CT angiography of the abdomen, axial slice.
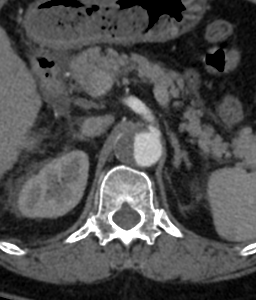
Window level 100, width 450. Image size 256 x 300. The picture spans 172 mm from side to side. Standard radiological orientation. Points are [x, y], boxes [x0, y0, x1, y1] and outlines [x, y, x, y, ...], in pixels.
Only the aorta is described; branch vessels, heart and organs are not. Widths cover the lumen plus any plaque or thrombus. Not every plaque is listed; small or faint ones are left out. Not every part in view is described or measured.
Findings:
Abdominal aorta outline [131, 126, 152, 126, 159, 132, 161, 154, 150, 165, 131, 166, 126, 164, 117, 154, 116, 141, 120, 133]: dissection, diameter about 30 mm. True lumen: outline [149, 126, 154, 127, 159, 132, 158, 137, 161, 145, 161, 154, 150, 165, 139, 165, 133, 154, 134, 137, 136, 134, 142, 132, 152, 137, 153, 135], on the left side. Non-calcified wall material: outline [131, 126, 141, 126, 148, 130, 136, 132, 133, 137, 132, 154, 137, 166, 126, 164, 116, 151, 116, 141, 123, 134, 122, 132], along the right wall, about 40 HU.
Impression:
Dissection of the abdominal aorta.